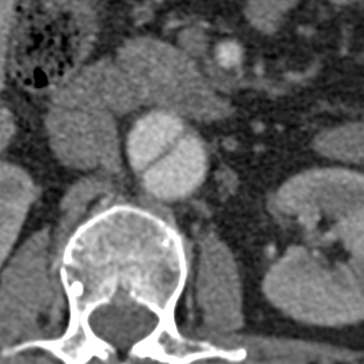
Axial CT angiogram image of the abdomen.
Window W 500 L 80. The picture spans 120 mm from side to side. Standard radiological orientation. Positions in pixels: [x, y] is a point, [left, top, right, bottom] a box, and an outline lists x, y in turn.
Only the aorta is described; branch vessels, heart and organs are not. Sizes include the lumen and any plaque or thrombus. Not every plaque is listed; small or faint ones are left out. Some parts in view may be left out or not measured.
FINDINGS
Abdominal aorta [127, 111, 205, 197]: dissection, measuring 30 by 23 mm. True lumen: outline [152, 111, 174, 113, 181, 120, 183, 130, 136, 169, 129, 156, 129, 134, 135, 128, 142, 129, 137, 122], along the right anterior wall, near 180 HU. False lumen: outline [187, 135, 201, 144, 205, 156, 203, 179, 184, 196, 156, 197, 145, 188, 143, 173], on the left posterior side, about 180 HU.
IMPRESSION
Dissection of the abdominal aorta.